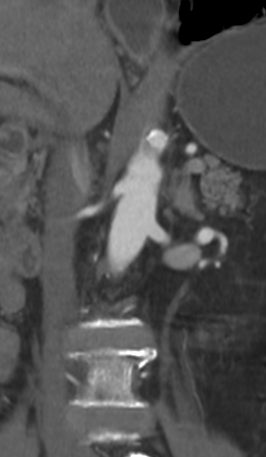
CT angiography of the abdomen, coronal view.
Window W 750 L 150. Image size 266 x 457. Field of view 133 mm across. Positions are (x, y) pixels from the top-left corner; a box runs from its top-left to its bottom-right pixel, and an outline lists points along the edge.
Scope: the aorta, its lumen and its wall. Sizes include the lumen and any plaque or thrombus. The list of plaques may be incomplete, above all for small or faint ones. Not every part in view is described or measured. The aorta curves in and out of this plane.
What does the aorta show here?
Abdominal aorta outline (153, 128) (167, 135) (166, 144) (158, 153) (162, 176) (155, 201) (154, 219) (157, 223) (154, 234) (145, 237) (141, 248) (127, 264) (118, 265) (123, 267) (121, 271) (112, 271) (108, 238) (119, 201) (116, 183) (126, 174) (143, 131): single lumen, without aneurysm or stenosis, only partly in this plane. Calcified plaque: (152, 134).